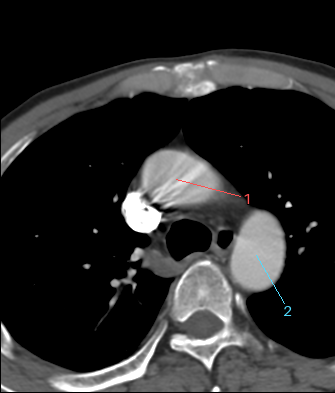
Axial CT angiogram image of the chest.
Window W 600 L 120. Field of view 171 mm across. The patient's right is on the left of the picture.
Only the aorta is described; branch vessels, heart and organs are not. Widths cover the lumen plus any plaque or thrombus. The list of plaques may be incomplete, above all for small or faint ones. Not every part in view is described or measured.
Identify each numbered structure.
1. Contrast-filled lumen of the ascending aorta.
2. Contrast-filled lumen of the descending aorta.
No aneurysm, dissection or stenosis here.